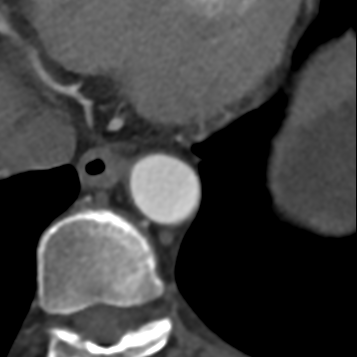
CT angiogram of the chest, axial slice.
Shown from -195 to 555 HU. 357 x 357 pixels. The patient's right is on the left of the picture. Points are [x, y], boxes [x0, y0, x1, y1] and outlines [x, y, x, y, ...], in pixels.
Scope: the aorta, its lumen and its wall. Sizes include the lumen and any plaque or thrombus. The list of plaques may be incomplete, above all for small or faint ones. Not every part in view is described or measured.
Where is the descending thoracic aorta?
[132, 156, 198, 221].
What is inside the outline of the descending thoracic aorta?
Lumen: about 350 HU.
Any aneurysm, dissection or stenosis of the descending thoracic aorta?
Single lumen, without aneurysm or stenosis.